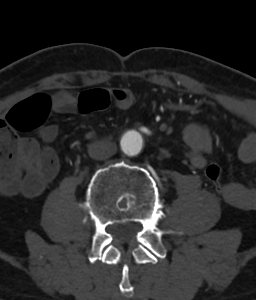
Axial CT angiography image of the abdomen.
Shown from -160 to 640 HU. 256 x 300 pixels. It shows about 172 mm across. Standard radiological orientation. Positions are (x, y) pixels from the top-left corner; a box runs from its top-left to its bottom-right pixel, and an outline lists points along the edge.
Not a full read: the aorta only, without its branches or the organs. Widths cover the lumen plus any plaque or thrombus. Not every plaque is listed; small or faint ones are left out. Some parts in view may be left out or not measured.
Aorta:
Abdominal aorta (121, 130)-(142, 155): not aneurysmal, dissected or narrowed, 18 x 15 mm.
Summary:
No aneurysm, dissection or stenosis here.